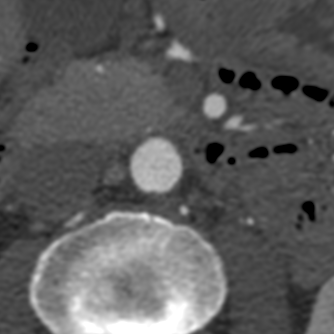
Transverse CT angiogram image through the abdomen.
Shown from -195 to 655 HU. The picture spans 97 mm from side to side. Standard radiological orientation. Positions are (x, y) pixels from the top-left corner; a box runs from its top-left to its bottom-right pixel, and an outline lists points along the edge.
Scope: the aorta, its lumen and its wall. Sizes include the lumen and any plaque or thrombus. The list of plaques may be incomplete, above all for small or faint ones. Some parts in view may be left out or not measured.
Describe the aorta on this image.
Abdominal aorta (132, 139)-(179, 191): no aneurysm, dissection or stenosis, diameter about 15 mm.